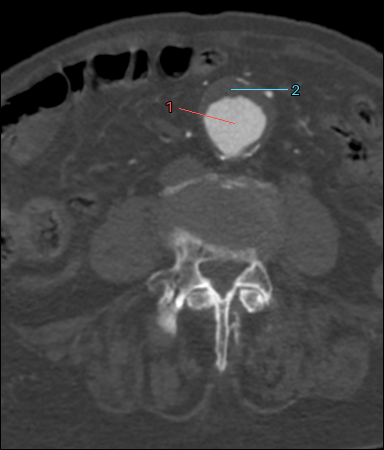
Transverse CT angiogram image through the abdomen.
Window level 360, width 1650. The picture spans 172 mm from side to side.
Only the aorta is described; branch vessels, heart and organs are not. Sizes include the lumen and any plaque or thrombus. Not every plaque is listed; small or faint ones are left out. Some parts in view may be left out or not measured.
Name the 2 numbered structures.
1. Contrast-filled lumen of the abdominal aorta.
2. Non-calcified wall material in the abdominal aorta.
Aneurysm of the abdominal aorta. Non-calcified plaque or thrombus.